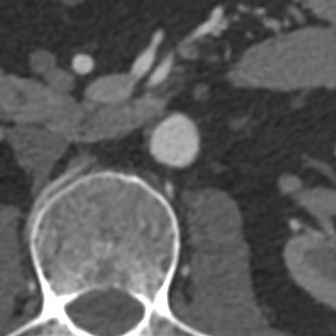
CT angiography of the abdomen, axial slice.
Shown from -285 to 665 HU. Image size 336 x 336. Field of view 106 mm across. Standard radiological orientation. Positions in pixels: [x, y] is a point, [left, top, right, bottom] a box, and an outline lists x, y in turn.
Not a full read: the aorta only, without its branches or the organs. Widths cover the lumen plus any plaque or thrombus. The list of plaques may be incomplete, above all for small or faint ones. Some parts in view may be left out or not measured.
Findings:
Abdominal aorta outline [173, 115, 185, 117, 197, 137, 197, 149, 184, 165, 160, 161, 151, 152, 155, 128]: not aneurysmal, dissected or narrowed, about 15 mm across. Patent lumen: near 350 HU.
Conclusion:
No aneurysm, dissection or stenosis here.